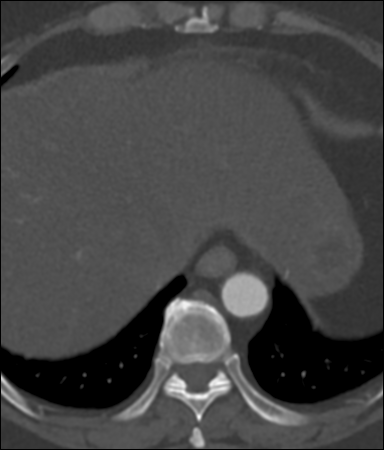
Axial CT angiogram image of the chest.
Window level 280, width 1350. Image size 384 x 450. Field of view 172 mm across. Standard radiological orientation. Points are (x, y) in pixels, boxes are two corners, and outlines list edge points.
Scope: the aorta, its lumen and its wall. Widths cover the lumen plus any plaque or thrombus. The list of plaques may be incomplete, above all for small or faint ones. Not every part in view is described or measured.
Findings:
Descending aorta (222, 273)-(266, 315): no aneurysm, dissection or stenosis, about 20 mm across.
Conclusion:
No aneurysm, dissection or stenosis here.